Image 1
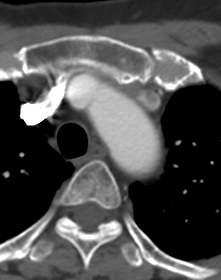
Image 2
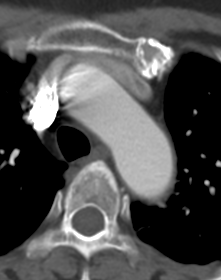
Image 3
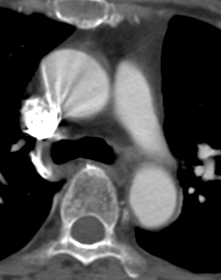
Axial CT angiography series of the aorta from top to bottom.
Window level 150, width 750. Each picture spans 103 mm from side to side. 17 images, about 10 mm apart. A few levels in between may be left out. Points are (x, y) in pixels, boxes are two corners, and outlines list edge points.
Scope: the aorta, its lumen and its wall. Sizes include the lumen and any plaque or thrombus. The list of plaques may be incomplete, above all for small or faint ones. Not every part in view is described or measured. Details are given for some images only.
Image 3. Ascending aorta (40, 49)-(110, 117): no aneurysm, dissection or stenosis, diameter about 32 mm. Descending aorta (127, 165)-(181, 228): no aneurysm, dissection or stenosis, short axis about 25 mm (oblique cut).
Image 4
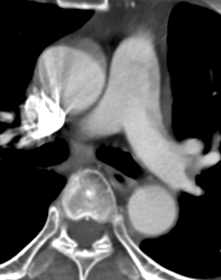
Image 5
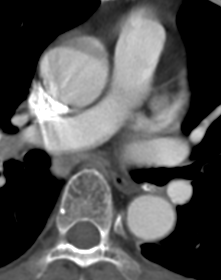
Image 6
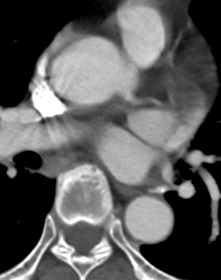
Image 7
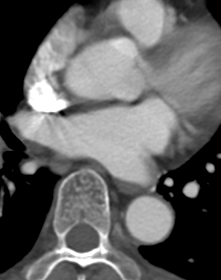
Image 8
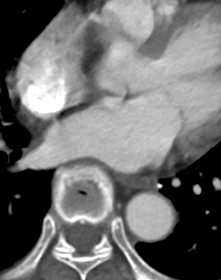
Image 6. Ascending aorta (51, 38)-(133, 103): no aneurysm, dissection or stenosis, short axis about 29 mm (oblique cut). Descending aorta (126, 196)-(171, 241): single lumen, without aneurysm or stenosis, measuring 22 by 21 mm.
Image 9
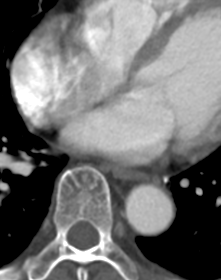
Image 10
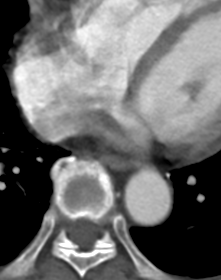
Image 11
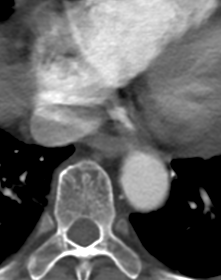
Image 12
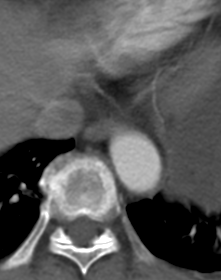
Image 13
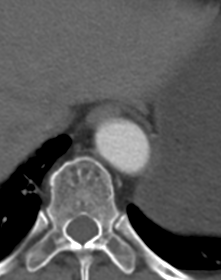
Image 12. Descending aorta (111, 131)-(159, 191): single lumen, without aneurysm or stenosis, about 21 mm wide, cut at a slant.
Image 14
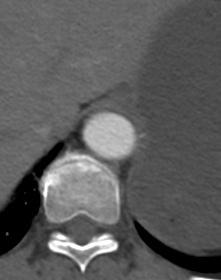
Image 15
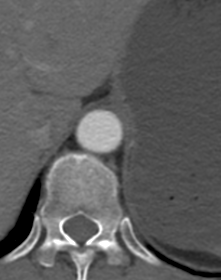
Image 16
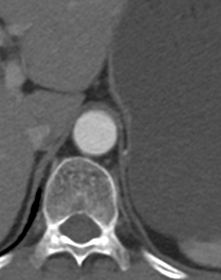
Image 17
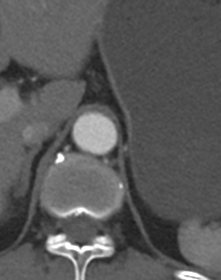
Image 14. Aorta (84, 113)-(135, 158): no aneurysm, dissection or stenosis, short axis about 21 mm (oblique cut).
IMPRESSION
No aneurysm, dissection or stenosis on these images. Atherosclerosis, with non-calcified plaque or thrombus.